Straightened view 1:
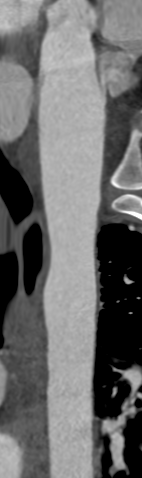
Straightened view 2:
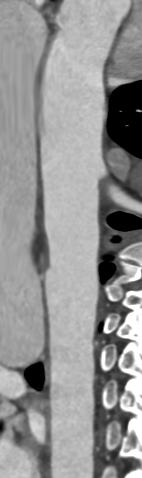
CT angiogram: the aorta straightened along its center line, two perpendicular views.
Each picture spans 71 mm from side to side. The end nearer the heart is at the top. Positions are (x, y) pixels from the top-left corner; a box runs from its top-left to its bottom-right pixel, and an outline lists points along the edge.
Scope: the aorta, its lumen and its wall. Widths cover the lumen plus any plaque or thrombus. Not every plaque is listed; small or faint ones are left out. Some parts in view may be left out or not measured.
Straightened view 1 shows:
Aorta from the ascending part to the descending thoracic part (38, 0)-(107, 477): not aneurysmal, dissected or narrowed, up to about 33 mm wide on this picture.
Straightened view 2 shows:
Aorta from the ascending part to the descending thoracic part (39, 0)-(106, 477): no aneurysm, dissection or stenosis, up to about 32 mm wide on this picture.
Summary:
No aneurysm, dissection or stenosis here.